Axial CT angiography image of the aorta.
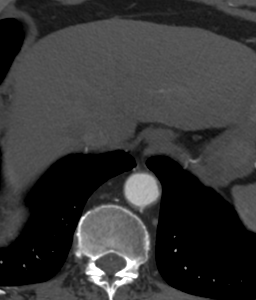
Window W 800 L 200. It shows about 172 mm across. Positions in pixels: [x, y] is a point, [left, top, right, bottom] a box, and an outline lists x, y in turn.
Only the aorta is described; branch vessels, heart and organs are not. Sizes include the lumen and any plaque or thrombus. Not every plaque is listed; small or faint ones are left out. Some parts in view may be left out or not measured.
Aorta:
Aorta [123, 172, 159, 209]: single lumen, without aneurysm or stenosis, measuring 25 by 25 mm. Patent lumen: outline [134, 174, 147, 174, 151, 176, 155, 180, 157, 186, 158, 195, 156, 198, 142, 207, 132, 203, 125, 195, 126, 182], about 360 HU.
Conclusion:
No aneurysm, dissection or stenosis here.